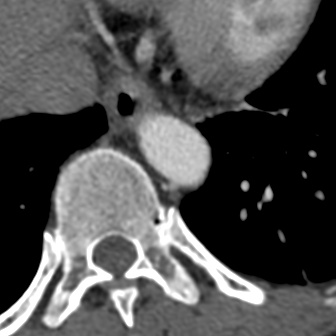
CT angiography of the chest, axial slice.
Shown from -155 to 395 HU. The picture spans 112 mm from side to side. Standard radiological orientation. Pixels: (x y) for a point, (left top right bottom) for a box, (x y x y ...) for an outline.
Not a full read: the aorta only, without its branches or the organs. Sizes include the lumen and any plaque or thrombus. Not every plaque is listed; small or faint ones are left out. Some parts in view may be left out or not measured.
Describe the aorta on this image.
[{"segment": "descending aorta", "location": "(138 113 209 184)", "finding": "no aneurysm, dissection or stenosis", "size": "about 18 mm wide, cut at a slant"}]